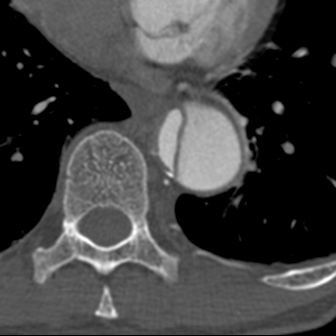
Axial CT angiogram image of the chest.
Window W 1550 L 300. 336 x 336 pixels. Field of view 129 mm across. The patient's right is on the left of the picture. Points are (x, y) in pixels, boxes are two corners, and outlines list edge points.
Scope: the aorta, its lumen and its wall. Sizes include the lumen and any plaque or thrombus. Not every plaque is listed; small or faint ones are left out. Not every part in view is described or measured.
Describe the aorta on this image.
Descending aorta (156, 101)-(246, 191): dissected, with a true and a false lumen, about 35 mm across. True lumen: (166, 140), on the right side. False lumen: outline (187, 101) (197, 101) (220, 110) (232, 122) (238, 135) (238, 173) (227, 186) (218, 190) (192, 190) (174, 179) (173, 169) (179, 153) (176, 151) (177, 136) (181, 135) (182, 130) (177, 128) (177, 124) (181, 124) (186, 116) (183, 105), about 590 HU.